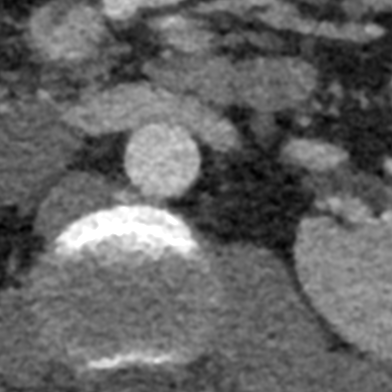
CT of the abdomen, axial slice.
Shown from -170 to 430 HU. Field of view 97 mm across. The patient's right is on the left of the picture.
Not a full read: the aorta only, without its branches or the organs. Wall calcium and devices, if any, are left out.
Aortic parts shown: abdominal aorta.
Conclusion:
Arterial phase. Attenuation in the aorta is near 250 HU. Normal aorta.